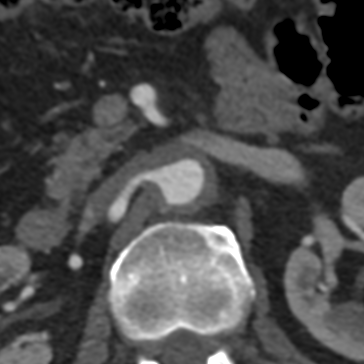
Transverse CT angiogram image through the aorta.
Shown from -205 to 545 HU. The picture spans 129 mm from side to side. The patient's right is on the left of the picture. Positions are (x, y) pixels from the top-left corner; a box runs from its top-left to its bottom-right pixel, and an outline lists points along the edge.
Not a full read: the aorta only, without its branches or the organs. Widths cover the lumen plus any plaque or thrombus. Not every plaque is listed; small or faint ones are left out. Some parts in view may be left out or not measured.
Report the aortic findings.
[{"segment": "aorta", "location": "(141, 147)-(214, 216)", "finding": "non-enhancing wall thickening beside the lumen", "size": "26 x 25 mm", "lumen": "outline (187, 159) (194, 160) (203, 171) (201, 189) (191, 201) (168, 203) (157, 182) (141, 177) (145, 172), taking 45% of the vessel's area", "wall thickening": "(155, 192), around most of the circumference"}]